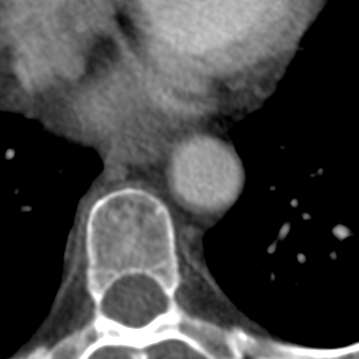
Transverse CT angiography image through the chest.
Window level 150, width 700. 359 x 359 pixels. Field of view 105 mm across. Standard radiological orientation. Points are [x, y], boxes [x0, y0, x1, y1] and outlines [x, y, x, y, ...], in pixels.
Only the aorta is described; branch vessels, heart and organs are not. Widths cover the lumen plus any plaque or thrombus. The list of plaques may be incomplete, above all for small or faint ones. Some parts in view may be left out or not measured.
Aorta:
Descending thoracic aorta [175, 140, 238, 206]: single lumen, without aneurysm or stenosis, 20 x 18 mm.
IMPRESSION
No aneurysm, dissection or stenosis here.